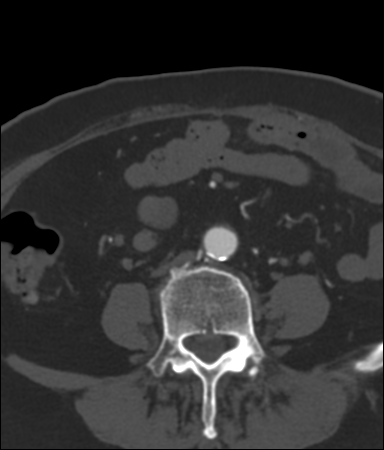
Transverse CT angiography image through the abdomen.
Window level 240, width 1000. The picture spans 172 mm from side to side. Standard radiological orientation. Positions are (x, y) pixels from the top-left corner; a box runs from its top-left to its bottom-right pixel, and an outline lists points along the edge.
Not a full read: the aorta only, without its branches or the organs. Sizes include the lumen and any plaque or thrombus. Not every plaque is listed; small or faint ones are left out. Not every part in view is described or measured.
FINDINGS
Abdominal aorta outline (213, 224) (231, 225) (239, 234) (239, 245) (226, 261) (217, 261) (204, 252) (204, 236): not aneurysmal, dissected or narrowed, measuring 18 by 16 mm. Lumen: (220, 241), near 420 HU. Calcified plaque: (222, 258), along the posterior wall.
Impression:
No aneurysm, dissection or stenosis here. Atherosclerosis, with calcified plaque.